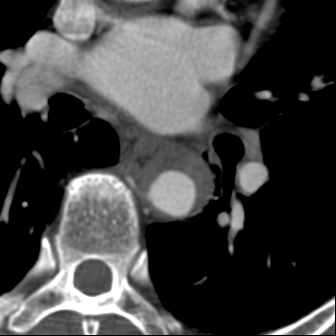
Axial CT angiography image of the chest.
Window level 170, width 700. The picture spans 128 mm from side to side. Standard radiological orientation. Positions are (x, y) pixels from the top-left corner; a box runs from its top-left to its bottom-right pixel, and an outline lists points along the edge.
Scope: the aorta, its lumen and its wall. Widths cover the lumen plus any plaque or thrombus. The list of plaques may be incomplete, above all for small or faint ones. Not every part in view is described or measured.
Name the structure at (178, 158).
Wall thickening in the descending aorta.
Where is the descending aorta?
(140, 144)-(212, 219).
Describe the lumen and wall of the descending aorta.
Contrast-filled lumen: outline (170, 171) (187, 176) (194, 185) (194, 201) (183, 215) (164, 212) (149, 199) (151, 184) (163, 172), on the posterior side, 40% of the cross-section, about 310 HU. Wall thickening: (162, 215), on the right posterior side; (178, 158), along the anterior wall.
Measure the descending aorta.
Diameter about 28 mm.
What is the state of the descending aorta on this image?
Non-enhancing wall thickening beside a narrowed lumen.